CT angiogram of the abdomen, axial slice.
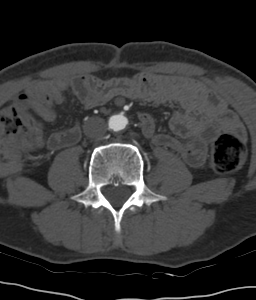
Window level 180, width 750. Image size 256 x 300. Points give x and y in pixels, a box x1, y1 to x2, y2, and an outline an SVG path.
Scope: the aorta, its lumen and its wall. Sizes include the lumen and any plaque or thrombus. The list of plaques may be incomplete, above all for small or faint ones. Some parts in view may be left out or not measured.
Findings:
Abdominal aorta x1=109 y1=113 x2=127 y2=132: no aneurysm, dissection or stenosis. Contrast-filled lumen: (x=117, y=122), about 360 HU.
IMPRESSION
No aneurysm, dissection or stenosis here.